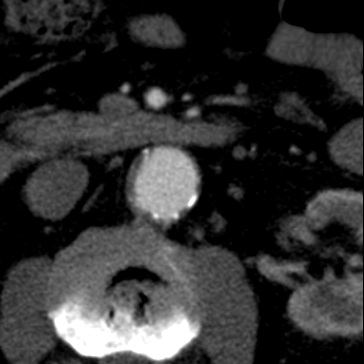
CT angiography of the abdomen, axial slice.
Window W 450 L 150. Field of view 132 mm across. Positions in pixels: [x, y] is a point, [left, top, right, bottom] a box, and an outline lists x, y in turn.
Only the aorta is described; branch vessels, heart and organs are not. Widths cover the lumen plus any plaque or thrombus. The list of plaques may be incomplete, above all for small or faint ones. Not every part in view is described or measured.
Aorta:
Abdominal aorta [128, 147, 197, 222]: mildly dilated, diameter about 26 mm. Non-calcified plaque or thrombus: [131, 193], on the right side; [133, 174], on the right side. Wall calcification: [191, 201], along the left posterior wall.
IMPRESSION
Mild dilatation of the abdominal aorta. Calcified plaque and non-calcified plaque or thrombus.